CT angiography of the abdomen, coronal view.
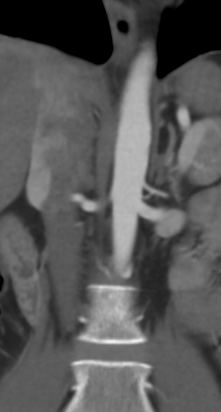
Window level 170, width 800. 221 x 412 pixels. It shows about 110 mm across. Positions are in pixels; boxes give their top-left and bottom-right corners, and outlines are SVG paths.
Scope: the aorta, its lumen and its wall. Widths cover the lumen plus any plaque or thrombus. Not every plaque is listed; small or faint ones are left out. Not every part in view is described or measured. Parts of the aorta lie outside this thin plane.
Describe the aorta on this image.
Aorta from the diaphragm to the abdominal part outline M140 57H147L150 62L147 83L150 138L140 198L144 208L136 217L126 266L123 270H118L114 258V210L110 195L114 185L115 150L121 109L132 72Z: normal, greatest width here about 16 mm.